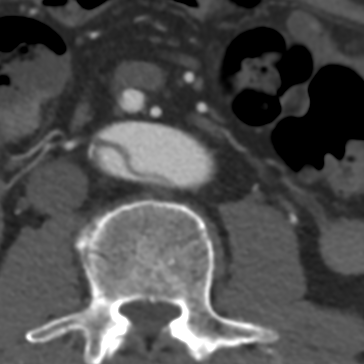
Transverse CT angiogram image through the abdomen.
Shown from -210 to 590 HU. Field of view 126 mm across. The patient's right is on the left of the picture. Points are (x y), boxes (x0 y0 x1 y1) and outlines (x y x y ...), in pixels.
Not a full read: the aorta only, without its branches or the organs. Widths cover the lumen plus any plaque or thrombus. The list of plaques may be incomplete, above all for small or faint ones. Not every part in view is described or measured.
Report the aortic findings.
Abdominal aorta (99 122 208 185): dissection, with two lumens, seen along its length, about 19 mm in width. True lumen: outline (107 147 121 155 128 177 111 173 103 165 102 159 109 157 106 154 100 156 99 150), about 330 HU. False lumen: (166 153), about 350 HU.